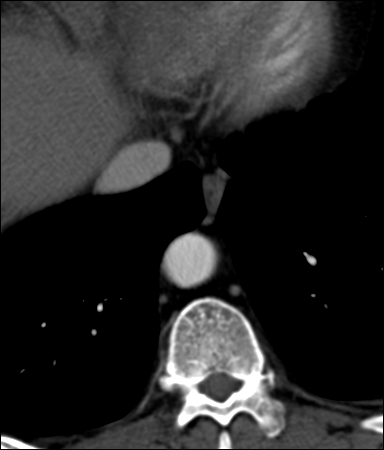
Axial CT angiogram image of the chest.
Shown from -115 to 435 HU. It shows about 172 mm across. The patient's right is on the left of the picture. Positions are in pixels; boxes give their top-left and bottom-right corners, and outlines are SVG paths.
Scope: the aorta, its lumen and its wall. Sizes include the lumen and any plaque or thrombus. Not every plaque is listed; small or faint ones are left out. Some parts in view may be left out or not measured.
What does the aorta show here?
Descending thoracic aorta x1=164 y1=234 x2=221 y2=287: single lumen, without aneurysm or stenosis, 27 x 22 mm. Contrast-filled lumen: (x=190, y=259). Non-calcified wall material: outline M212 243H215L221 252V264L218 270L210 275L215 262Z, on the left side.